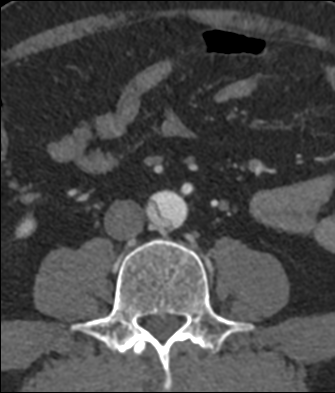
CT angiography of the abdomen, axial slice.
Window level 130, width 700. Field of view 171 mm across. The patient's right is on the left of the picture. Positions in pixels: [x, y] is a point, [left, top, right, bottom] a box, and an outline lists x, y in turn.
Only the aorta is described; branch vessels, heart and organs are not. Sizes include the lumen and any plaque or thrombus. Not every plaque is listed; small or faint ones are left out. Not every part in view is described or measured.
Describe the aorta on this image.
[{"segment": "abdominal aorta", "location": "[148, 191, 186, 226]", "finding": "dissected, with a true and a false lumen", "size": "measuring 20 by 18 mm", "true lumen": "outline [150, 203, 154, 205, 156, 215, 160, 219, 163, 220, 166, 217, 171, 220, 171, 223, 166, 226, 156, 224, 148, 215], along the right posterior wall, about 200 HU", "false lumen": "outline [163, 191, 176, 194, 185, 203, 185, 218, 177, 226, 174, 225, 172, 219, 161, 214, 159, 205, 153, 198, 155, 194], on the left anterior side, near 280 HU"}]